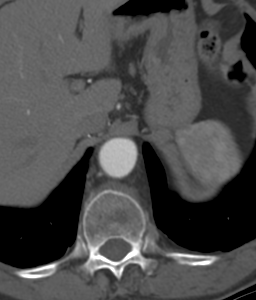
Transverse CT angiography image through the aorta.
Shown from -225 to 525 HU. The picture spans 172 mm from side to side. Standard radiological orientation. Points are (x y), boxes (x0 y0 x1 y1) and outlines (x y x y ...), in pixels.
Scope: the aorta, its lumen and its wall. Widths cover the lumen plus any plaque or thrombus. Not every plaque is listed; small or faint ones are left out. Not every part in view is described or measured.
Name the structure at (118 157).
Lumen of the aorta.
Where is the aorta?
Outline (112 139 127 139 131 141 135 147 134 163 123 175 110 174 104 169 100 161 100 152 103 146).
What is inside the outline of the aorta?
Lumen: about 320 HU.
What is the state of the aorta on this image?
No aneurysm, dissection or stenosis.
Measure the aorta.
26 x 24 mm.